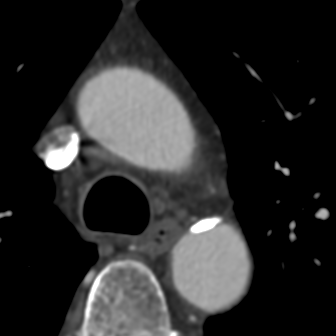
Axial CT angiography image of the chest.
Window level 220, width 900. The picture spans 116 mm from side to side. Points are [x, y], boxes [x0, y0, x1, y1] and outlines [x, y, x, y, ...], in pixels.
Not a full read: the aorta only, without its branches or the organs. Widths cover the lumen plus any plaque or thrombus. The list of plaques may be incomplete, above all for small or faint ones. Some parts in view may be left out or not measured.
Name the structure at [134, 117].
Contrast-filled lumen of the ascending aorta.
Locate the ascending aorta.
Outline [114, 67, 133, 67, 151, 75, 181, 103, 194, 132, 190, 163, 184, 169, 166, 171, 132, 164, 112, 154, 82, 128, 79, 117, 82, 88, 100, 71].
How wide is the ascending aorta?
About 30 mm wide, cut at a slant.
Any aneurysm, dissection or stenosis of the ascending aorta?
Single lumen, without aneurysm or stenosis.
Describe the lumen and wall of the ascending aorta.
Contrast-filled lumen: about 350 HU.
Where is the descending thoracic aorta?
Outline [203, 217, 217, 217, 231, 225, 239, 233, 249, 260, 249, 274, 243, 291, 229, 305, 219, 309, 201, 309, 192, 304, 180, 294, 172, 276, 172, 248, 189, 227].
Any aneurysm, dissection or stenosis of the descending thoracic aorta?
Not aneurysmal, dissected or narrowed.
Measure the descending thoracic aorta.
About 27 mm wide, cut at a slant.
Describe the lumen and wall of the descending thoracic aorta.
Contrast-filled lumen: near 340 HU. Calcified plaque: [201, 225], along the anterior wall.